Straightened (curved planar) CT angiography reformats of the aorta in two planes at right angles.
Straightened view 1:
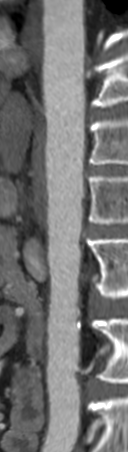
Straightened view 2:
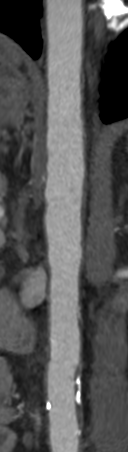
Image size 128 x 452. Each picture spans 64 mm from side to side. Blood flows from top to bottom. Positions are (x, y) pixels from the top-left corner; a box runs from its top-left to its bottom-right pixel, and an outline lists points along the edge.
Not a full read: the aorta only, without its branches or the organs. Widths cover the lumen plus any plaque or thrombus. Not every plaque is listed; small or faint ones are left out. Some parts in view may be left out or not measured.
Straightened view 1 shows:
[{"segment": "aorta from the descending thoracic part to the abdominal part", "location": "(43, 0)-(84, 451)", "finding": "no aneurysm, dissection or stenosis", "size": "greatest width here about 20 mm", "wall calcification": "(78, 325)"}]
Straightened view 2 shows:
[{"segment": "aorta from the descending thoracic part to the abdominal part", "location": "(45, 0)-(84, 451)", "finding": "not aneurysmal, dissected or narrowed", "size": "greatest width here about 18 mm", "wall calcification": "(48, 406); (78, 394)"}]
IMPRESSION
No aneurysm, dissection or stenosis here. Atherosclerosis, with calcified plaque.